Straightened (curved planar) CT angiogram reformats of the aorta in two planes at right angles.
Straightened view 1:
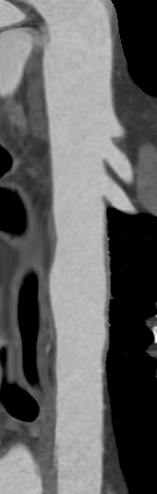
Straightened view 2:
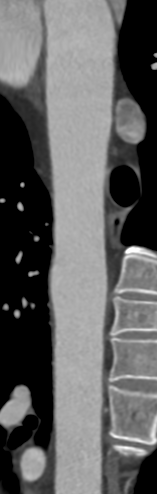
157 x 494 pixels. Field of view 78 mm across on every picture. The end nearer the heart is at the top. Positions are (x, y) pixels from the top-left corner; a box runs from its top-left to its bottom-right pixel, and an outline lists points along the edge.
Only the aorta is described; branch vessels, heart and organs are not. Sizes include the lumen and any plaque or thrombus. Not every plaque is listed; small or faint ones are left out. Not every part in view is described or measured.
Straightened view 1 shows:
Aorta from the ascending part to the descending thoracic part (39, 0)-(118, 493): single lumen, without aneurysm or stenosis, up to about 34 mm wide on this picture.
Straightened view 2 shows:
Aorta from the ascending part to the descending thoracic part (43, 0)-(114, 493): single lumen, without aneurysm or stenosis, greatest width here about 34 mm.
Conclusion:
No aneurysm, dissection or stenosis here.